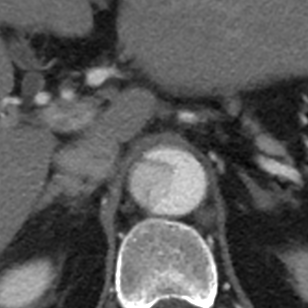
CT angiography of the aorta, axial slice.
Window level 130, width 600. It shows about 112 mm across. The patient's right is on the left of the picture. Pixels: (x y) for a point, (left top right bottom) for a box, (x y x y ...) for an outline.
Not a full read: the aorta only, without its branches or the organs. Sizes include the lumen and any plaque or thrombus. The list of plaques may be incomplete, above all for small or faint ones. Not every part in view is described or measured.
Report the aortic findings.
Aorta: outline (156 148 177 148 190 153 203 170 203 195 198 204 184 214 155 214 132 191 136 165)
- finding: dissection
- size: about 26 mm across
- true lumen: outline (146 162 151 166 164 166 170 174 170 185 160 199 143 203 132 191 132 176 138 165), on the right side, near 220 HU
- false lumen: (186 184), on the left side, about 300 HU